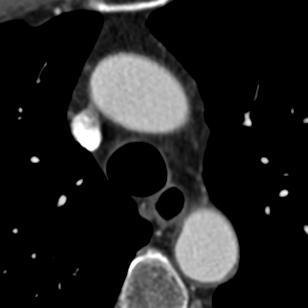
Transverse CT angiography image through the chest.
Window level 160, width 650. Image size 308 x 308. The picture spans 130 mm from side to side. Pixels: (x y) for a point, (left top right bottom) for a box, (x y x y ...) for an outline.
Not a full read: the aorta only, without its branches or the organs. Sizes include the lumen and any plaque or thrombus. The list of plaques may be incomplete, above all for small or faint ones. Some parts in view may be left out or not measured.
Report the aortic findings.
[{"segment": "ascending aorta", "location": "(90 54 187 132)", "finding": "not aneurysmal, dissected or narrowed", "size": "short axis about 31 mm (oblique cut)"},
{"segment": "descending thoracic aorta", "location": "(174 207 238 285)", "finding": "no aneurysm, dissection or stenosis", "size": "short axis about 27 mm (oblique cut)", "lumen": "near 310 HU"}]